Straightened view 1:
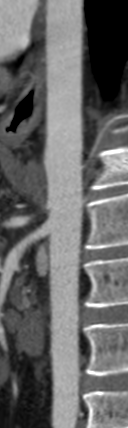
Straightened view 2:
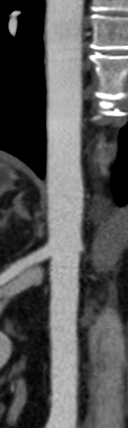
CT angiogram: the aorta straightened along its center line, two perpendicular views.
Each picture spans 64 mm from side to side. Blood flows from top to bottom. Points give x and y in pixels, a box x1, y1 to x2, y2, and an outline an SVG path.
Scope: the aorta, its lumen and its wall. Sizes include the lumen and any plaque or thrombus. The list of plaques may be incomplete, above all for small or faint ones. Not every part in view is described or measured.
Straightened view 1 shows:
Aorta from the descending thoracic part to the abdominal part outline M48 0L81 2V215L76 270L78 373L74 427H54L51 235L41 229L51 212L47 208L49 185L44 163L48 137Z: normal, greatest width here about 18 mm.
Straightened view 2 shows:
Aorta from the descending thoracic part to the abdominal part outline M49 0H81L78 25L82 200L78 228L82 249L77 253L74 313V427H47L53 407V259L42 254L51 234L46 26Z: normal, up to about 17 mm wide on this picture.
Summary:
Normal aorta here.